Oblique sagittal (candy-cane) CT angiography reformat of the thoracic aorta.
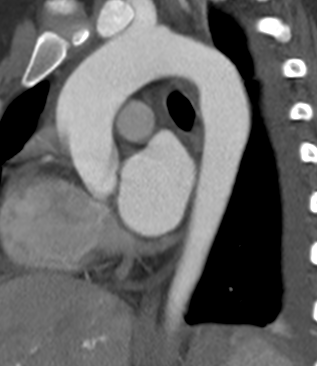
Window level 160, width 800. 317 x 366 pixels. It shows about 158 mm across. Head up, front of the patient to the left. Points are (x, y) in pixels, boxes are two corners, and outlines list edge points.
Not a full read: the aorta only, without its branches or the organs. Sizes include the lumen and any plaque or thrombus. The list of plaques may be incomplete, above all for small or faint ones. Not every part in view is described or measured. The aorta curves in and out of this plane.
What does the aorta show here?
Aorta from the ascending part to the descending thoracic part outline (138, 17) (153, 17) (155, 24) (221, 54) (245, 93) (249, 130) (233, 191) (221, 226) (209, 237) (201, 278) (177, 306) (173, 290) (187, 256) (186, 230) (205, 151) (199, 85) (188, 74) (155, 73) (125, 95) (110, 121) (112, 186) (84, 181) (58, 126) (59, 99) (69, 78): normal, greatest width here about 28 mm.